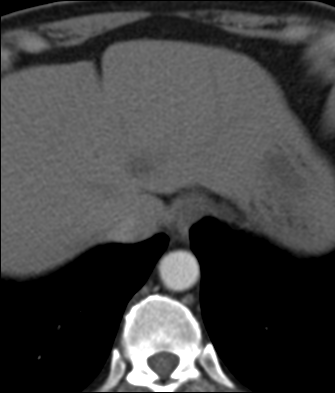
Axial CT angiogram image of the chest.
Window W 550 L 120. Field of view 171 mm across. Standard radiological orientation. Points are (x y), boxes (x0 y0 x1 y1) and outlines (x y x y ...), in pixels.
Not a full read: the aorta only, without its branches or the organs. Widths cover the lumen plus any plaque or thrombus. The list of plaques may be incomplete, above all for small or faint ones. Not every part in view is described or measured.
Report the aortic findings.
Descending thoracic aorta (160 252 198 289): not aneurysmal, dissected or narrowed, about 20 mm across. Lumen: about 230 HU.